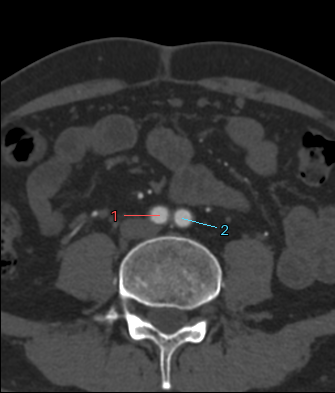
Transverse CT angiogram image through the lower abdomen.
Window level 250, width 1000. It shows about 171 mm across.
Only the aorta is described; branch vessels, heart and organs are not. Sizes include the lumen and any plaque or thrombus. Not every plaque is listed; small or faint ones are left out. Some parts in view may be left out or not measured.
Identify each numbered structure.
1. Patent lumen of the right iliac artery.
2. Patent lumen of the left iliac artery.
No aneurysm, dissection or stenosis here.